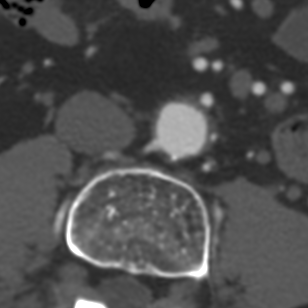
Axial CT angiogram image of the abdomen.
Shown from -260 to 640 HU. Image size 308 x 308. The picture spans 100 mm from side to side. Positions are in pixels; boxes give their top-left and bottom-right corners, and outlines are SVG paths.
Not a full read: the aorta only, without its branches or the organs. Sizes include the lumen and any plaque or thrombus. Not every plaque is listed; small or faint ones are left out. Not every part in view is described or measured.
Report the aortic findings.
Abdominal aorta x1=156 y1=103 x2=213 y2=158: single lumen, without aneurysm or stenosis, measuring 20 by 18 mm. Lumen: about 360 HU.